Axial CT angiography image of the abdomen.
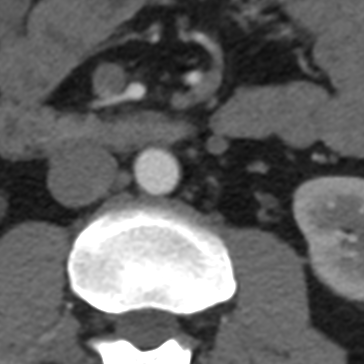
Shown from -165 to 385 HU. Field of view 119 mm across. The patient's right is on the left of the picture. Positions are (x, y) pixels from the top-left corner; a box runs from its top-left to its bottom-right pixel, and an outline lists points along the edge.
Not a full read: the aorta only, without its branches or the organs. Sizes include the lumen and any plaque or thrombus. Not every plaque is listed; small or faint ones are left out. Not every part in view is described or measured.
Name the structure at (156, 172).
Lumen of the abdominal aorta.
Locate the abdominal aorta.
(138, 151)-(176, 191).
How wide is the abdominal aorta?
Diameter about 14 mm.
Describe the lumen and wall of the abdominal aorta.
Lumen: near 230 HU.
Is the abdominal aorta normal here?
Unremarkable.